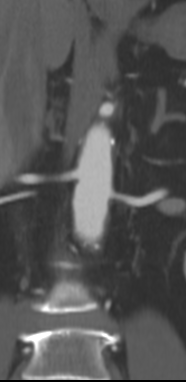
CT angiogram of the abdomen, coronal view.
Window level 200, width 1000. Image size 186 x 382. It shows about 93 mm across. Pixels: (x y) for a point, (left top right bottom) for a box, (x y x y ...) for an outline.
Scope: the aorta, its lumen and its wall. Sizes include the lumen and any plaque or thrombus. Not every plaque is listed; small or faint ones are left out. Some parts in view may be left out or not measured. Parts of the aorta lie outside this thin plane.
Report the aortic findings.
[{"segment": "abdominal aorta", "location": "outline (96 124 102 124 113 139 109 148 112 206 107 209 111 212 111 233 104 237 102 251 84 251 86 244 77 243 80 240 70 230 74 223 70 202 78 183 73 174 88 132)", "finding": "no aneurysm, dissection or stenosis", "size": "up to about 18 mm wide on this picture", "non-calcified plaque or thrombus": "(97 246)"}]